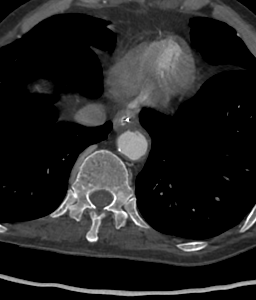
CT angiography of the aorta, axial slice.
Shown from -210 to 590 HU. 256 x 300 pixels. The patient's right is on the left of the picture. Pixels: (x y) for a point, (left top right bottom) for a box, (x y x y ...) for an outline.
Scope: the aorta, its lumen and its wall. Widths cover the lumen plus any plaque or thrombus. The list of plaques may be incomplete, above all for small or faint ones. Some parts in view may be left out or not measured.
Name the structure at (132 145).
Patent lumen of the aorta.
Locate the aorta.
(117 126 146 159).
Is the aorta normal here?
Not aneurysmal, dissected or narrowed.
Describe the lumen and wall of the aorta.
Patent lumen: near 310 HU. Non-calcified plaque or thrombus: outline (129 126 140 128 142 133 136 134 127 130), on the anterior side. Calcified plaque: (119 149), along the right posterior wall.